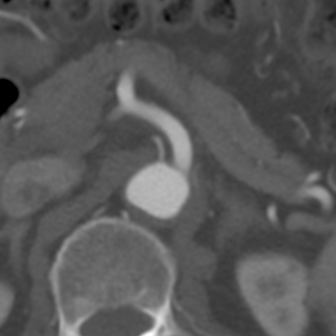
Axial CT angiography image of the aorta.
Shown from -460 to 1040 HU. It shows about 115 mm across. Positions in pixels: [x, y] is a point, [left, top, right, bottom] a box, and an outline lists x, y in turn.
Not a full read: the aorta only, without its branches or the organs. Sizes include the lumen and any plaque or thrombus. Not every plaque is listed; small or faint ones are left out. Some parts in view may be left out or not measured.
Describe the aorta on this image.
Aorta [126, 161, 188, 227]: no aneurysm, dissection or stenosis, 24 x 20 mm. Non-calcified wall material: [145, 218], on the right posterior side.